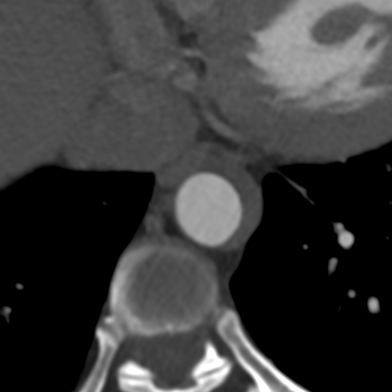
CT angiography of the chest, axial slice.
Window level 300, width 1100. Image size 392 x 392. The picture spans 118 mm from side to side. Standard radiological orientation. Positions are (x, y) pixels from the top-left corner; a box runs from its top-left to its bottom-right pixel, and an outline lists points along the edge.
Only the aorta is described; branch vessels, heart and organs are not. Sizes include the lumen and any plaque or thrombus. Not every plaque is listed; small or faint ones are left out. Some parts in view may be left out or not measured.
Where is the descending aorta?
(173, 162)-(259, 248).
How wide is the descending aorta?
26 x 26 mm.
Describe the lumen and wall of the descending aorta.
Lumen: (208, 209), taking 65% of the vessel's area, about 440 HU. Wall thickening: outline (205, 162) (237, 166) (259, 194) (256, 223) (233, 246) (228, 247) (225, 242) (242, 221) (242, 203) (227, 179) (213, 172) (192, 170), along the left anterior wall.
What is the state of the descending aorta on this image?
Non-enhancing thickening of the wall.